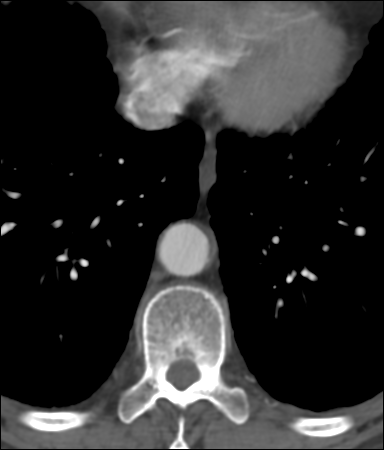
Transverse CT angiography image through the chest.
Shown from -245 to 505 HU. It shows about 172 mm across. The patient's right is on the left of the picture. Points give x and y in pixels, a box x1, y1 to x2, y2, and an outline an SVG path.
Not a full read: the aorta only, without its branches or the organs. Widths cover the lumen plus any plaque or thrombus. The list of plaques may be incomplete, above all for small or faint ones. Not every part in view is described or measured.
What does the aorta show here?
Descending aorta outline M185 222L203 227L212 237L215 246L210 265L197 275L184 276L171 272L161 259V244L165 234L172 227Z: single lumen, without aneurysm or stenosis, about 24 mm across. Non-calcified plaque or thrombus: outline M200 227L210 234L215 246L213 259L207 268H204L207 239Z, on the left side.